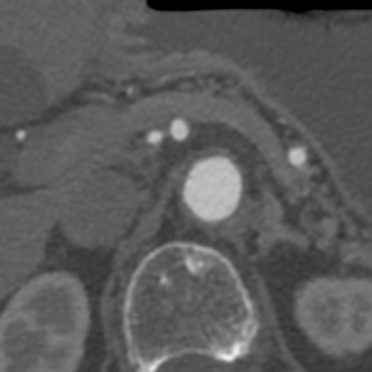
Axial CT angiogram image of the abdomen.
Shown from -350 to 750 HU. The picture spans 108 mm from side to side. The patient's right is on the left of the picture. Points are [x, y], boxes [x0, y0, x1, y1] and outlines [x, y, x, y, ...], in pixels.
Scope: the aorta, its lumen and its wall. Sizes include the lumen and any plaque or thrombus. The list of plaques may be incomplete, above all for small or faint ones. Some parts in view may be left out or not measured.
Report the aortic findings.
Abdominal aorta [182, 155, 241, 221]: not aneurysmal, dissected or narrowed, about 18 mm across.